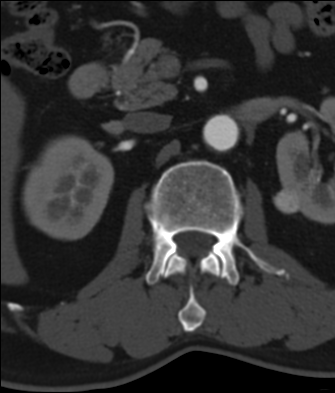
Transverse CT angiography image through the abdomen.
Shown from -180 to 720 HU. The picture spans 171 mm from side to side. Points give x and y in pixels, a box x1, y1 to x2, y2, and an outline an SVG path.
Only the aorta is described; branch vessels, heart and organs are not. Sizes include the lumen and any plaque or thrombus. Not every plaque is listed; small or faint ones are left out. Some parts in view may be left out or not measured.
Findings:
Abdominal aorta x1=204 y1=115 x2=237 y2=150: not aneurysmal, dissected or narrowed, 18 x 17 mm.
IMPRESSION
No aneurysm, dissection or stenosis here.